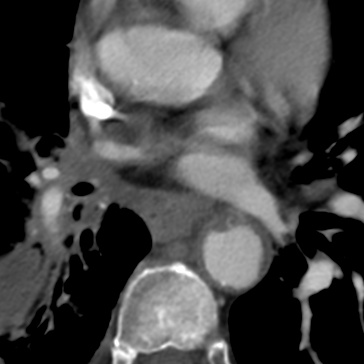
CT angiography of the chest, axial slice.
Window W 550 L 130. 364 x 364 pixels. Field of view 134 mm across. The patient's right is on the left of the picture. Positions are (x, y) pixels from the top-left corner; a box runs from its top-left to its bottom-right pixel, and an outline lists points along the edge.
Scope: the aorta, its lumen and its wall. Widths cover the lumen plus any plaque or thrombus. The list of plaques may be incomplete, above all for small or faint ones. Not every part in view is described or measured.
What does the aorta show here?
[{"segment": "proximal ascending aorta", "location": "(103, 17)-(215, 98)", "finding": "no dissection or stenosis seen; the true width is hard to judge on this cut", "size": "about 30 mm wide, cut at a slant"},
{"segment": "descending aorta", "location": "(196, 217)-(273, 294)", "finding": "no aneurysm, dissection or stenosis", "size": "measuring 29 by 29 mm", "lumen": "outline (235, 226) (247, 226) (260, 242) (255, 279) (238, 288) (226, 283) (218, 284) (207, 270) (203, 257) (203, 244) (212, 232) (224, 233), about 220 HU", "non-calcified wall material": "(266, 256), nearly circumferential"}]